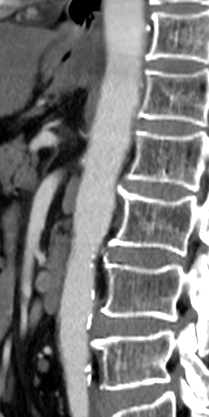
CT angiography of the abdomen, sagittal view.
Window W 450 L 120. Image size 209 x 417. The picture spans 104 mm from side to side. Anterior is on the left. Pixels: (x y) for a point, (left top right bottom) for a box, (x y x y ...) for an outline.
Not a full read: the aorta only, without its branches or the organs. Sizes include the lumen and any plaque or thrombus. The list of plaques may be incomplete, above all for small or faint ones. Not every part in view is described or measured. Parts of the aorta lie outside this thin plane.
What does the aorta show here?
Aorta from the descending thoracic part to the abdominal part: outline (105 0 143 2 147 28 139 68 144 84 135 97 132 139 116 175 111 220 95 262 95 300 87 339 91 385 87 393 68 393 58 333 58 297 72 248 74 208 85 168 81 160 106 71 101 56)
- finding: no aneurysm, dissection or stenosis
- size: only partly in this plane
- non-calcified plaque or thrombus: outline (102 43 105 44 107 50 106 63 102 62), near 50 HU
- calcified plaque: (88 368); (89 318); (91 265); (92 294)